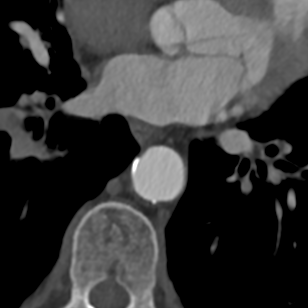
Transverse CT angiography image through the chest.
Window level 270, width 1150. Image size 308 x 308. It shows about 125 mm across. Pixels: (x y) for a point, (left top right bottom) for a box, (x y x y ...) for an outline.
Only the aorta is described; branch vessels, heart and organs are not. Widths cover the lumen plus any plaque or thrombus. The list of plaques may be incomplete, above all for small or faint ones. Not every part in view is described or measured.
Findings:
Descending thoracic aorta (126 145 185 200): single lumen, without aneurysm or stenosis, 24 x 23 mm.
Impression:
No aneurysm, dissection or stenosis here.